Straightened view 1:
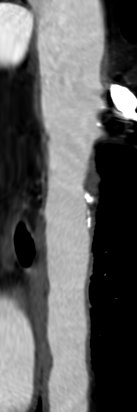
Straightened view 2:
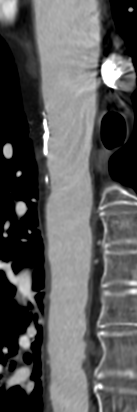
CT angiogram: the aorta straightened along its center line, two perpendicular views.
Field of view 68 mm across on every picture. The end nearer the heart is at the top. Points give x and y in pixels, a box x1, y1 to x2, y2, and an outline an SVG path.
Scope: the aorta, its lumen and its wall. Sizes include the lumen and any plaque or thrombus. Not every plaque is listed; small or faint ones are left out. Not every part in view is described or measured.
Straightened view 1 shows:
Aorta from the ascending part to the descending thoracic part outline M29 0H100L103 19L106 85L104 103L96 115L103 133L92 143L90 156L96 185L87 291V411H47L51 357L42 201L47 149L36 14Z: no aneurysm, dissection or stenosis, greatest width here about 34 mm. Non-calcified plaque or thrombus: (x=45, y=184); outline M90 162L95 167L94 172L96 173L92 180L95 184L92 191L85 190L83 185Z; outline M104 56L107 58V68L104 73L105 80L102 82L100 66Z. Calcified plaque: (x=87, y=197); (x=88, y=220).
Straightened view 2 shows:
Aorta from the ascending part to the descending thoracic part outline M33 0L99 3V81L91 136L92 291L85 326L88 411H45L50 398V379L44 371L47 161L40 151L42 77Z: single lumen, without aneurysm or stenosis, up to about 32 mm wide on this picture. Non-calcified plaque or thrombus: (x=47, y=280); (x=86, y=366). Calcified plaque: (x=45, y=136); (x=46, y=179).
Summary:
No aneurysm, dissection or stenosis here. Atherosclerosis, with calcified plaque and non-calcified plaque or thrombus.